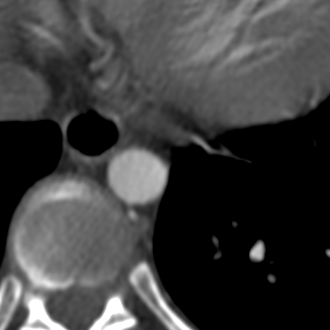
CT angiogram of the chest, axial slice.
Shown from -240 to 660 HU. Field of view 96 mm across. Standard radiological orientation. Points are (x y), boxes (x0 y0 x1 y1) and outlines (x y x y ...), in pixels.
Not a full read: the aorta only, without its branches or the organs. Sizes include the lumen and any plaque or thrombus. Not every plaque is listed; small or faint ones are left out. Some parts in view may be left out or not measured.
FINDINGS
Descending aorta outline (126 151 142 151 164 166 164 184 145 201 124 199 110 180 112 163): no aneurysm, dissection or stenosis, measuring 16 by 15 mm.
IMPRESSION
No aneurysm, dissection or stenosis here.